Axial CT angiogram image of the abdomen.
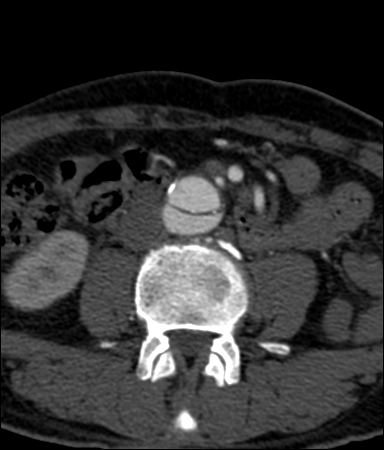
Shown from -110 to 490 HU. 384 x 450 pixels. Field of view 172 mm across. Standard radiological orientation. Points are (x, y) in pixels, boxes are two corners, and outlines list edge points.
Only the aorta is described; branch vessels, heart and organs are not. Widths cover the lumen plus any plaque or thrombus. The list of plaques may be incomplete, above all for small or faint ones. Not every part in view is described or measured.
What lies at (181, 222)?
False lumen of the abdominal aorta.
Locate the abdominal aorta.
(164, 177)-(219, 233).
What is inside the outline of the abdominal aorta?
True lumen: outline (188, 177) (208, 182) (215, 189) (218, 206) (210, 205) (207, 210) (201, 210) (171, 204) (169, 199) (174, 197) (177, 182), along the anterior wall, about 290 HU. False lumen: (181, 222), on the posterior side, near 270 HU. Calcified plaque: (172, 187), along the right anterior wall.
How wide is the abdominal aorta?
26 x 25 mm.
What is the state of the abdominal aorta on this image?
Dissected, with a true and a false lumen.